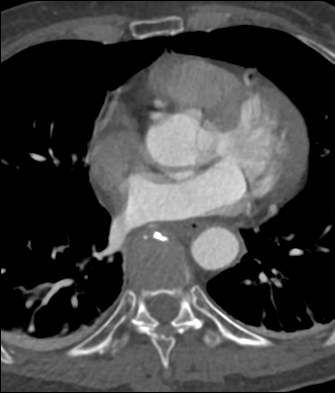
Transverse CT angiogram image through the chest.
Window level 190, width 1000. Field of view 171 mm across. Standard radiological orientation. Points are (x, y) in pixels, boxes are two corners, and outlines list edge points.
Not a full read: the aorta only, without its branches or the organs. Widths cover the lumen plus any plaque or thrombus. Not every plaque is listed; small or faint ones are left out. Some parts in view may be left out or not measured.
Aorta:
Descending thoracic aorta outline (211, 227) (226, 228) (239, 243) (239, 250) (235, 258) (228, 265) (218, 269) (205, 269) (195, 261) (191, 254) (193, 241): single lumen, without aneurysm or stenosis, 25 x 22 mm. Patent lumen: about 420 HU.
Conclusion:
No aneurysm, dissection or stenosis here.